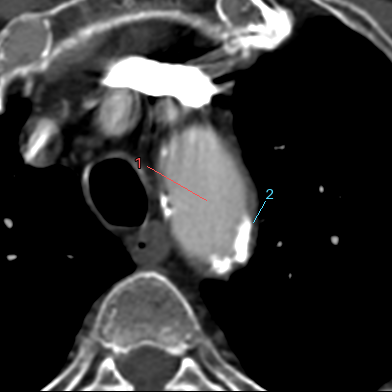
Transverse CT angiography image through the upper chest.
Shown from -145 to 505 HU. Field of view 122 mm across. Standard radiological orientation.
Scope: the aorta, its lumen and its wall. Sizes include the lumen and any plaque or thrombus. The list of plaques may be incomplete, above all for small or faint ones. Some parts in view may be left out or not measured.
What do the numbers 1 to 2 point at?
1. Patent lumen of the aortic arch.
2. Calcified plaque in the aortic arch.
No aneurysm, dissection or stenosis here. Atherosclerosis, with aortic wall calcification.